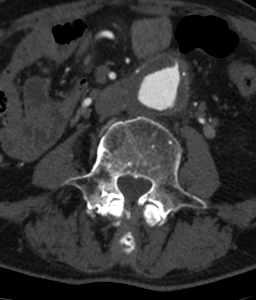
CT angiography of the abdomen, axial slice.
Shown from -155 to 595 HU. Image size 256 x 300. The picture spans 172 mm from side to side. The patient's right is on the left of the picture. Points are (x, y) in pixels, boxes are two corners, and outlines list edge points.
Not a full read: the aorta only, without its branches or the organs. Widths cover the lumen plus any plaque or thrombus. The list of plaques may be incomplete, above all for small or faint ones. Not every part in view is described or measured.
Aorta:
Abdominal aorta (126, 54)-(189, 115): aneurysmal dilatation, 46 x 38 mm. Patent lumen: (159, 90). Non-calcified wall material: (158, 63), around most of the circumference.
Impression:
Aneurysm of the abdominal aorta. Non-calcified plaque or thrombus.